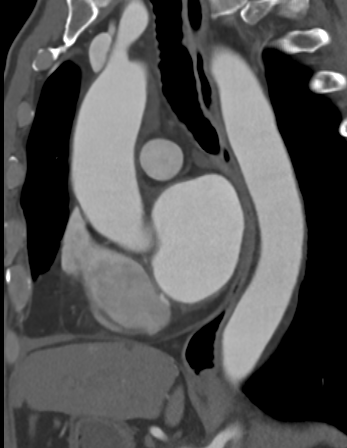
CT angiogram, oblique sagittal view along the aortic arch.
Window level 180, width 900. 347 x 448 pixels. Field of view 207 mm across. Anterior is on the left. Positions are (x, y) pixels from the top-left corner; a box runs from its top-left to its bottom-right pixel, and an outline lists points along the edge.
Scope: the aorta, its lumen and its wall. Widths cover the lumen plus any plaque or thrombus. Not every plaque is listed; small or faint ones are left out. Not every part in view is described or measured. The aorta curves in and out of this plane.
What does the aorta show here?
Ascending aorta (73, 59)-(145, 190): slightly wide (borderline), with no dissection or stenosis, up to about 36 mm wide on this picture.
Descending aorta outline (225, 51) (244, 62) (269, 106) (289, 162) (302, 226) (299, 263) (284, 310) (252, 367) (239, 381) (231, 379) (223, 364) (223, 336) (257, 274) (263, 241) (256, 204) (230, 142) (220, 87) (212, 72) (215, 53): not aneurysmal, dissected or narrowed, greatest width here about 28 mm.